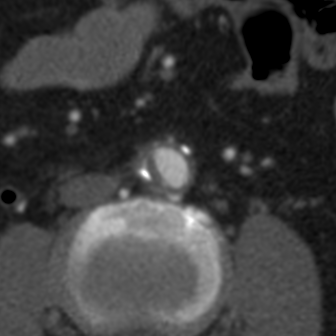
CT angiogram of the abdomen, axial slice.
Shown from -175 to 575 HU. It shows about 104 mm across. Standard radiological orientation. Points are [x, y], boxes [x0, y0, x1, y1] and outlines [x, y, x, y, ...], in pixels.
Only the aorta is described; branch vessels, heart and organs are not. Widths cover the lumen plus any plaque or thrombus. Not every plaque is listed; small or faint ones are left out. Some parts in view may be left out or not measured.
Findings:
Abdominal aorta [137, 141, 193, 194]: narrowed lumen (stenosis), about 17 mm across. Lumen: outline [162, 147, 176, 151, 186, 163, 186, 173, 173, 185, 165, 182, 157, 168, 155, 152], 35% of the cross-section, about 320 HU. Non-calcified plaque or thrombus: [159, 185], on the right posterior side. Wall calcification: [145, 173], along the right wall.
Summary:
Stenosis of the abdominal aorta. Calcified plaque.